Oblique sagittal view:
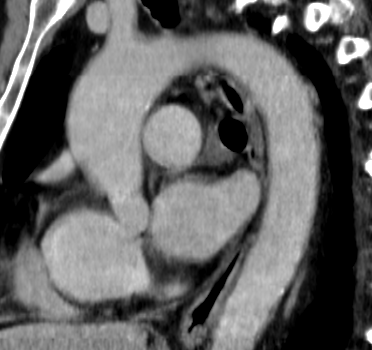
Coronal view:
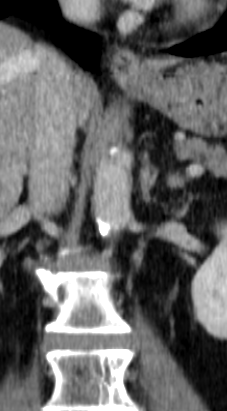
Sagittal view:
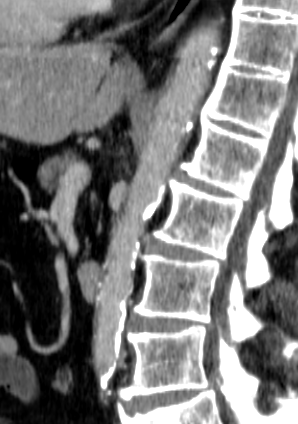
Oblique sagittal, coronal and sagittal CT reformats along the aorta.
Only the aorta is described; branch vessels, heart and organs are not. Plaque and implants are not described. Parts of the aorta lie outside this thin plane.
Impression:
Venous phase. Attenuation in the aorta is near 150 HU. No aneurysm or dissection.